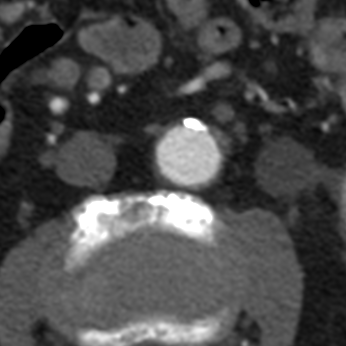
CT angiogram of the abdomen, axial slice.
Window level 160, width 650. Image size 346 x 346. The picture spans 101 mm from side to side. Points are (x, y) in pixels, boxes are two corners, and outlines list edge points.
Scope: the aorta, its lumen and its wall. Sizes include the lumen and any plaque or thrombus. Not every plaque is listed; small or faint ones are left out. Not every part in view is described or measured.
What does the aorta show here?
Abdominal aorta (158, 121)-(217, 182): single lumen, without aneurysm or stenosis, 18 x 17 mm. Patent lumen: about 320 HU. Calcified plaque: (189, 122), on the anterior side.